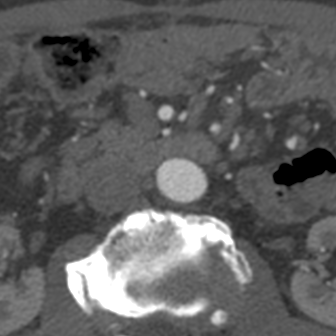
Axial CT angiography image of the abdomen.
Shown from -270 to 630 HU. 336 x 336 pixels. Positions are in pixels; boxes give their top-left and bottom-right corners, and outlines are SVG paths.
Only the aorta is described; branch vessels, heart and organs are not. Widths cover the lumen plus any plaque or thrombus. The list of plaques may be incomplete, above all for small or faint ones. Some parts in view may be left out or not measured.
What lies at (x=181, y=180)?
Lumen of the abdominal aorta.
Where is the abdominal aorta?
Outline M174 158L191 162L202 173L204 189L191 200H175L159 187V167Z.
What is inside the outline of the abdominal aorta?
Lumen: near 350 HU.
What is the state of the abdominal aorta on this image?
No aneurysm, dissection or stenosis.